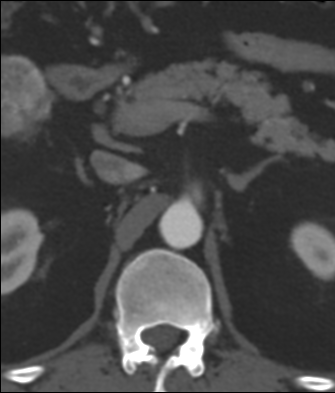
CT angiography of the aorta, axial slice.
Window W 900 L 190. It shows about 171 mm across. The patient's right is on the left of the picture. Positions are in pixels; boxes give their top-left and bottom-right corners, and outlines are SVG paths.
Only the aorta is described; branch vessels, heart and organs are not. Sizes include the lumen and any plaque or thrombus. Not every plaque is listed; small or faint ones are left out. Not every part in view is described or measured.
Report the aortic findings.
[{"segment": "aorta", "location": "x1=161 y1=203 x2=201 y2=247", "finding": "single lumen, without aneurysm or stenosis", "size": "23 x 21 mm"}]